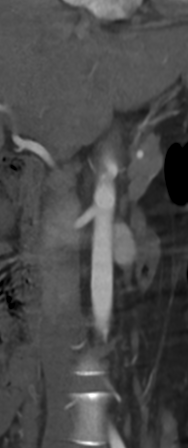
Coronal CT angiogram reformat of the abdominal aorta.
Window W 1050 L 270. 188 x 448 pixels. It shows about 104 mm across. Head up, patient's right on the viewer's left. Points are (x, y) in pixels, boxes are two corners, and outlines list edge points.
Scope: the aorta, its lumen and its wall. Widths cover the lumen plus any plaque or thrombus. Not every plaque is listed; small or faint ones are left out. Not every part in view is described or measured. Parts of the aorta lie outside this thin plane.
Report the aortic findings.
Abdominal aorta: outline (105, 158) (111, 158) (114, 161) (116, 173) (108, 179) (114, 194) (110, 217) (110, 306) (105, 323) (99, 324) (92, 299) (92, 253) (96, 221) (89, 219) (87, 215) (95, 204) (95, 193) (101, 175) (107, 170) (104, 163)
- finding: unremarkable
- size: only partly in this plane